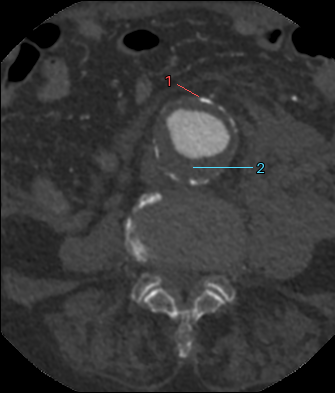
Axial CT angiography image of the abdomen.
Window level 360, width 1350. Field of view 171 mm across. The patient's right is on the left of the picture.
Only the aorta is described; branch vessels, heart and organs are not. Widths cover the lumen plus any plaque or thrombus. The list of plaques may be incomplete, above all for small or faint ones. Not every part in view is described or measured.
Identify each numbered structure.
1. Wall calcification in the abdominal aorta.
2. Non-calcified plaque or thrombus in the abdominal aorta.
Aneurysm of the abdominal aorta. Calcified and non-calcified wall material.